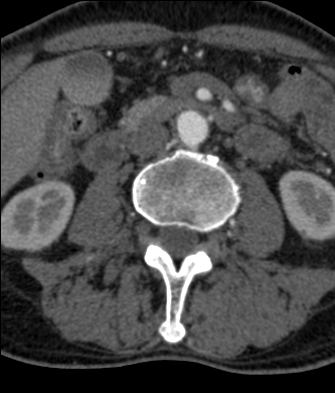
Axial CT angiography image of the abdomen.
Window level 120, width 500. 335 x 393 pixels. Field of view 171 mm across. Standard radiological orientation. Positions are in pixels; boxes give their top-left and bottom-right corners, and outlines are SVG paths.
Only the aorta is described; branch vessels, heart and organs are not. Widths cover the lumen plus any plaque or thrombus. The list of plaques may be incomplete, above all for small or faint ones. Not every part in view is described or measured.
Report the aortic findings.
Abdominal aorta outline M185 111H195L206 121V135L195 146H185L174 138V122Z: not aneurysmal, dissected or narrowed, measuring 18 by 17 mm. Non-calcified plaque or thrombus: (x=175, y=133), on the right posterior side.